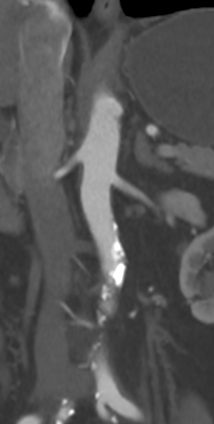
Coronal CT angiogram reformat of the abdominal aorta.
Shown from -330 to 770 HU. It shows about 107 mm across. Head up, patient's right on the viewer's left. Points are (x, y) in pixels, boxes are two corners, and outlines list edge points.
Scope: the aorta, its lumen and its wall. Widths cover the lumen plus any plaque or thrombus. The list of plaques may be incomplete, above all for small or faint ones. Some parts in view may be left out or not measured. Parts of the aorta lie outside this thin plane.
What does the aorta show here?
Abdominal aorta outline (102, 95) (113, 95) (119, 106) (115, 116) (119, 136) (114, 177) (107, 186) (107, 201) (111, 219) (117, 223) (115, 231) (123, 251) (124, 269) (120, 283) (109, 281) (104, 254) (84, 209) (82, 188) (78, 187) (80, 168) (84, 167) (80, 151) (90, 132) (96, 103): no aneurysm, dissection or stenosis, up to about 16 mm wide on this picture. Wall calcification: (120, 272).